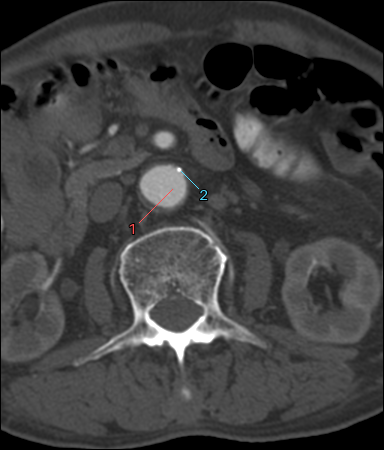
Transverse CT angiogram image through the abdomen.
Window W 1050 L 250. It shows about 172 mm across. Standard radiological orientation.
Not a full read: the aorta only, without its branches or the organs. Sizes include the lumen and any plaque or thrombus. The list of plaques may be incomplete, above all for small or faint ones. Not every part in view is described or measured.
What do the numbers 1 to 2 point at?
1. Patent lumen of the abdominal aorta.
2. Wall calcification in the abdominal aorta.
No aneurysm, dissection or stenosis here. Aortic wall calcification.